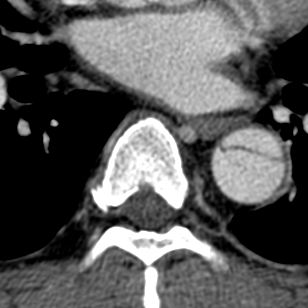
Transverse CT angiography image through the chest.
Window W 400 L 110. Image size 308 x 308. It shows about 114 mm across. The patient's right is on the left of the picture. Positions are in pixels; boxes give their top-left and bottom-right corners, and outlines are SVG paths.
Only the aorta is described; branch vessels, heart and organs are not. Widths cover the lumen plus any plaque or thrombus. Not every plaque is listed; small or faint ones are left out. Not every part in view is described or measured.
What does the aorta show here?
Descending aorta x1=213 y1=129 x2=282 y2=202: dissection, with two lumens, measuring 28 by 26 mm. True lumen: outline M244 129L267 132L277 143L280 155L267 158L241 144L222 146L230 134Z, along the anterior wall. False lumen: outline M216 149L280 161L281 181L262 200H236L216 183L213 175Z, on the posterior side, near 200 HU.